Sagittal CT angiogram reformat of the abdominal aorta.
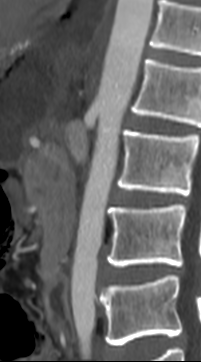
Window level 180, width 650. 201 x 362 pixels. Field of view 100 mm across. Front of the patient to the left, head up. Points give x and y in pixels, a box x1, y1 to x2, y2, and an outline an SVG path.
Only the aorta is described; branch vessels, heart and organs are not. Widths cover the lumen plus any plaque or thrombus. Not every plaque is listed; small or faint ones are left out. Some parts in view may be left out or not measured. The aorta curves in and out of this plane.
Aorta:
Aorta from the descending thoracic part to the abdominal part outline M118 0L153 1L136 76L130 88L129 99L121 115L117 133L116 163L103 209L101 241L95 256L97 268L94 280L93 326L91 331H78L72 306V273L78 246L84 193L98 138L99 88Z: not aneurysmal, dissected or narrowed, greatest width here about 17 mm.
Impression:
No aneurysm, dissection or stenosis here.